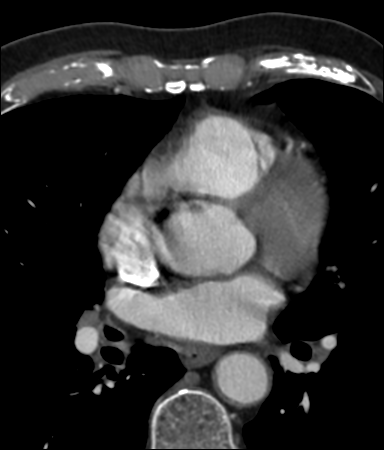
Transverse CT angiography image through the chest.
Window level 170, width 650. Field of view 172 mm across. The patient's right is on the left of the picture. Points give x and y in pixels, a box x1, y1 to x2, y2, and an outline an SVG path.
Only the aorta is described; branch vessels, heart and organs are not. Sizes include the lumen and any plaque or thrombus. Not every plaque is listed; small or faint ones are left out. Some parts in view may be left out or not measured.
Findings:
Descending thoracic aorta outline M231 356H247L263 368L264 391L257 398L240 401L222 390L219 383L221 363Z: single lumen, without aneurysm or stenosis, measuring 22 by 20 mm. Contrast-filled lumen: near 270 HU.
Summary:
No aneurysm, dissection or stenosis here.